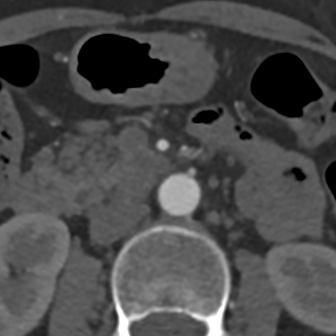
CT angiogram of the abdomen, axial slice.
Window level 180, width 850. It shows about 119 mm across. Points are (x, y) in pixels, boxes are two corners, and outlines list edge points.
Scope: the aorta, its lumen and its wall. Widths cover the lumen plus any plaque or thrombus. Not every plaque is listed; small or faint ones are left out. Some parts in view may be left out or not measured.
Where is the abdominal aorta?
Outline (171, 176) (186, 176) (198, 186) (198, 201) (186, 213) (171, 213) (161, 203) (159, 190).
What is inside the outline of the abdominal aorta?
Patent lumen: about 330 HU.
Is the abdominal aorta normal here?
Not aneurysmal, dissected or narrowed.
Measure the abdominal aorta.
14 x 14 mm.